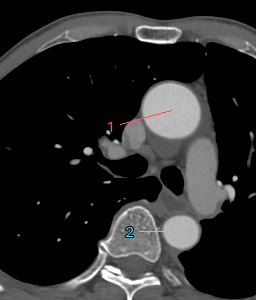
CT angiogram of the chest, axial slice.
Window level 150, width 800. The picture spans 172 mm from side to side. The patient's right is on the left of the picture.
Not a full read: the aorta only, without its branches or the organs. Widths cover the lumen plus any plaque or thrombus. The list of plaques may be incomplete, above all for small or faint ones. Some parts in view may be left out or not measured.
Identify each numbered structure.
1. Lumen of the ascending aorta.
2. Lumen of the descending aorta.
Borderline calibre of the ascending aorta.